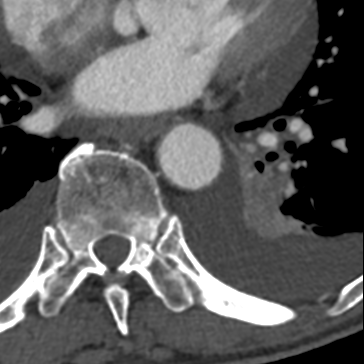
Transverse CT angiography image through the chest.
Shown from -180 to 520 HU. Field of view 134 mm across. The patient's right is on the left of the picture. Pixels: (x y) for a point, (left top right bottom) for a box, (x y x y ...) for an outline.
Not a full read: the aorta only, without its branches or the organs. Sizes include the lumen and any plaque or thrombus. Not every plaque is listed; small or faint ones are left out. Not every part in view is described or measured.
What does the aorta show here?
[{"segment": "descending aorta", "location": "(161 125 218 185)", "finding": "no aneurysm, dissection or stenosis", "size": "23 x 21 mm", "contrast-filled lumen": "near 290 HU"}]